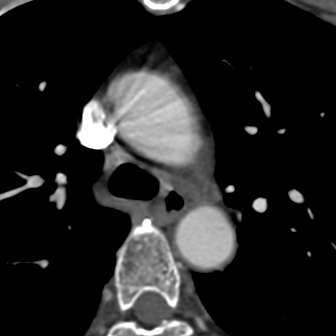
CT angiogram of the chest, axial slice.
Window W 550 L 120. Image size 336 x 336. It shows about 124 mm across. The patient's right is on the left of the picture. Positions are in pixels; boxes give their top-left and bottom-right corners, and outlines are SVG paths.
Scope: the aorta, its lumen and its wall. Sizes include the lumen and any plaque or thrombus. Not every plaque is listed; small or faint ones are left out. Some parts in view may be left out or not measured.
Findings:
Ascending aorta x1=114 y1=73 x2=196 y2=165: single lumen, without aneurysm or stenosis, short axis about 25 mm (oblique cut). Contrast-filled lumen: near 240 HU.
Descending thoracic aorta x1=172 y1=204 x2=238 y2=270: not aneurysmal, dissected or narrowed, diameter about 25 mm. Contrast-filled lumen: outline M199 208H211L220 213L231 232V250L216 265L192 263L177 244L179 224Z. Non-calcified plaque or thrombus: outline M219 207L233 217L238 228L235 251L232 250V232L217 211Z, on the left side.
IMPRESSION
No aneurysm, dissection or stenosis here. Atherosclerosis, with non-calcified plaque or thrombus.